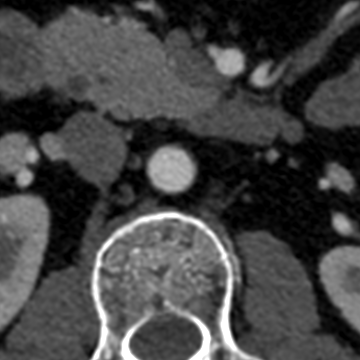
Transverse CT angiogram image through the abdomen.
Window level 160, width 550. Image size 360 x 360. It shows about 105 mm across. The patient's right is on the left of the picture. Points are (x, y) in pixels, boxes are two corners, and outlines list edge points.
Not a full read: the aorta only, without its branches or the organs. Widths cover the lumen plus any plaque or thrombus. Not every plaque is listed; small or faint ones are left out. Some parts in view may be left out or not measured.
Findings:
Abdominal aorta (150, 150)-(190, 190): unremarkable, diameter about 12 mm.
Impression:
Normal aorta here.